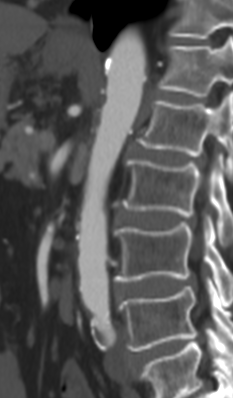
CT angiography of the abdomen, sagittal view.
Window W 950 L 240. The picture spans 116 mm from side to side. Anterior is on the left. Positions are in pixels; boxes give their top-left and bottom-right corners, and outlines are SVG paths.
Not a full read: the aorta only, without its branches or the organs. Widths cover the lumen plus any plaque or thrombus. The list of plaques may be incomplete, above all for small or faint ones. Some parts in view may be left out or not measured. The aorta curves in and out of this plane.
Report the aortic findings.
Aorta from the diaphragm to the abdominal part: outline M124 34H135L141 42L146 80L131 130L104 188V262L112 333L108 338H95L89 322L93 314L81 300L76 234L100 109L107 100L104 64Z
- finding: no aneurysm, dissection or stenosis
- size: greatest width here about 20 mm
- non-calcified wall material: (x=99, y=335), near 60 HU
- wall calcification: (x=108, y=62)